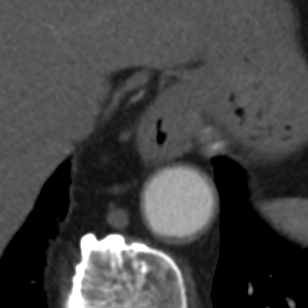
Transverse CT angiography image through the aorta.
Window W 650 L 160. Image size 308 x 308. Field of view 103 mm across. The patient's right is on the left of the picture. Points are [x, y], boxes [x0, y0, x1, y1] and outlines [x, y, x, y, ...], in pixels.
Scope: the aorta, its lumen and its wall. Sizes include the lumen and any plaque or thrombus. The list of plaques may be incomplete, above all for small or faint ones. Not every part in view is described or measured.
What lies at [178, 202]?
Contrast-filled lumen of the aorta.
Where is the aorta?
[146, 169, 209, 234].
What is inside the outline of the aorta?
Contrast-filled lumen: about 260 HU.
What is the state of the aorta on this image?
Single lumen, without aneurysm or stenosis.
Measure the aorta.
Measuring 23 by 21 mm.